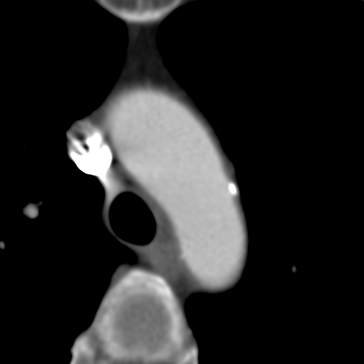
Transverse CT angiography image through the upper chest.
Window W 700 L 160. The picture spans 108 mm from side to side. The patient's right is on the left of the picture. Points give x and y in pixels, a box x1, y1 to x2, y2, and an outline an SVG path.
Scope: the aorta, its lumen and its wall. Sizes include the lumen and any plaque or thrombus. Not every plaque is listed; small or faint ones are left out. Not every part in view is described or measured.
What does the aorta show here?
Aortic arch outline M132 93L162 95L182 106L235 166V206L244 233V248L239 267L223 285L205 283L177 258L179 239L168 212L123 163V151L112 134V113Z: not aneurysmal, dissected or narrowed, cut lengthwise, about 25 mm wide. Contrast-filled lumen: about 320 HU. Non-calcified wall material: (x=228, y=165), near -10 HU. Wall calcification: (x=232, y=188).